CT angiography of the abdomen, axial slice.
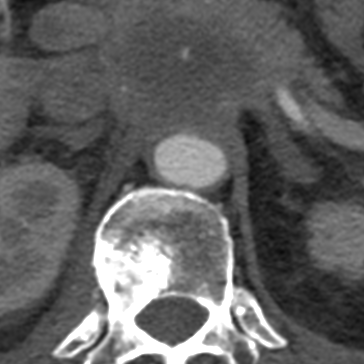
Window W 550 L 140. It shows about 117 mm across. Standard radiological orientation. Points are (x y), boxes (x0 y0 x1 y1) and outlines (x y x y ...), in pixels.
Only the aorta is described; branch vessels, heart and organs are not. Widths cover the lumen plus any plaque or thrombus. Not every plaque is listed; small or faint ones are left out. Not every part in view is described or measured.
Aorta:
Abdominal aorta (145 124 229 192): no aneurysm, dissection or stenosis, short axis about 20 mm (oblique cut). Contrast-filled lumen: outline (176 135 196 137 217 147 225 169 204 186 166 179 156 165 156 149), about 230 HU. Non-calcified wall material: outline (169 124 181 124 196 133 213 135 225 149 220 150 195 135 176 134 155 149 155 165 159 171 155 176 147 166 145 148 149 137), on the right anterior side.
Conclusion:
No aneurysm, dissection or stenosis here. Atherosclerosis, with non-calcified plaque or thrombus.